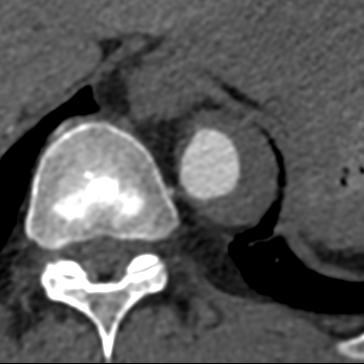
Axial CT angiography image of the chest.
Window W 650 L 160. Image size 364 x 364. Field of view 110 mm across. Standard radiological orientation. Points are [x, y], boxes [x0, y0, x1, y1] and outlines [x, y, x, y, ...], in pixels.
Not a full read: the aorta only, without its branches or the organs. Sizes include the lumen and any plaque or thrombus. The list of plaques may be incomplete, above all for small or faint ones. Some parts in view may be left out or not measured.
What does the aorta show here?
[{"segment": "descending aorta", "location": "[180, 119, 276, 222]", "finding": "non-enhancing wall thickening beside a narrowed lumen", "size": "33 x 29 mm", "patent lumen": "outline [200, 130, 224, 134, 232, 142, 238, 161, 234, 185, 226, 193, 206, 198, 191, 195, 182, 183, 184, 153], on the right side, 40% of the cross-section, near 300 HU", "wall thickening": "outline [211, 119, 244, 119, 257, 125, 275, 158, 273, 197, 269, 206, 251, 219, 218, 222, 200, 209, 203, 199, 227, 194, 239, 177, 233, 142, 216, 129, 201, 127], on the left side, near 40 HU"}]